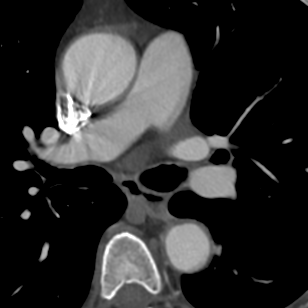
Transverse CT angiography image through the chest.
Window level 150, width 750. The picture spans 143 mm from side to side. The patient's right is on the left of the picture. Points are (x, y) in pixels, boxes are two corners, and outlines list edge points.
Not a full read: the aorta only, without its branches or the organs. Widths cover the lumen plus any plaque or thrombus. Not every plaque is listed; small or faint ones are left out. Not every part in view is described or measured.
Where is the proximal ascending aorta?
Outline (95, 33) (118, 36) (131, 46) (135, 58) (134, 74) (127, 86) (114, 98) (99, 104) (84, 104) (67, 88) (63, 61) (70, 46) (76, 40).
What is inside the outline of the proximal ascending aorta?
Patent lumen: near 280 HU.
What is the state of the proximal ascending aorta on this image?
Not aneurysmal, dissected or narrowed.
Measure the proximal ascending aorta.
Diameter about 34 mm.
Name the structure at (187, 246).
Patent lumen of the descending aorta.
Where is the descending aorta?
Outline (180, 219) (201, 223) (216, 245) (216, 252) (198, 270) (175, 270) (162, 255) (162, 238) (166, 230).
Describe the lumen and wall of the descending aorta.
Patent lumen: (187, 246), near 280 HU. Non-calcified wall material: (180, 222), on the anterior side; (213, 249), on the left side.
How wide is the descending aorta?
Measuring 25 by 25 mm.
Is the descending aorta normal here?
No aneurysm, dissection or stenosis.